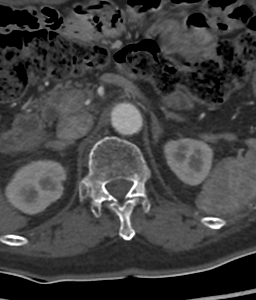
Transverse CT angiogram image through the abdomen.
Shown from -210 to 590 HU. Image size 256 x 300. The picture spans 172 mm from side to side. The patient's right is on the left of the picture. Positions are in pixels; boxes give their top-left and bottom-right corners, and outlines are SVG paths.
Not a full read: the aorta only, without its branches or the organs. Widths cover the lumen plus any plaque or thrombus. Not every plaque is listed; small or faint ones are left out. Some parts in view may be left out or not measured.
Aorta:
Abdominal aorta outline M120 103H129L139 112L141 125L137 131L132 133H121L112 124L111 112L113 108Z: single lumen, without aneurysm or stenosis, measuring 23 by 20 mm.
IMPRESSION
No aneurysm, dissection or stenosis here.